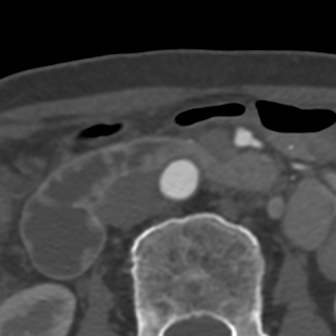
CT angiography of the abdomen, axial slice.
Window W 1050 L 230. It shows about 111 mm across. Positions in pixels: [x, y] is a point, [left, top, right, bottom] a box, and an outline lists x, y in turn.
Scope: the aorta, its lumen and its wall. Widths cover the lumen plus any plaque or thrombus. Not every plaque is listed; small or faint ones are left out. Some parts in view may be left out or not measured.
Aorta:
Abdominal aorta [161, 162, 196, 197]: no aneurysm, dissection or stenosis, 13 x 11 mm.
Summary:
No aneurysm, dissection or stenosis here.